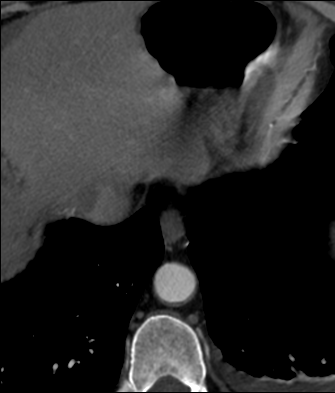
Transverse CT angiogram image through the aorta.
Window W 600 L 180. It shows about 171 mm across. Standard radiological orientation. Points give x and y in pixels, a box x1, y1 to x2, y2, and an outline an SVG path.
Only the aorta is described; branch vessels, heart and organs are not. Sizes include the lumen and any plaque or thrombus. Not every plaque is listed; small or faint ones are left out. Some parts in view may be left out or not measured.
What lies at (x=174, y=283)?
Contrast-filled lumen of the aorta.
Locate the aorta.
Outline M165 265L182 267L192 276L197 287V295L193 299L179 304H169L162 302L156 296V276Z.
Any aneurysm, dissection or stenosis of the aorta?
Not aneurysmal, dissected or narrowed.
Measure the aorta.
Diameter about 21 mm.
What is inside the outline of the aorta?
Contrast-filled lumen: near 260 HU. Non-calcified plaque or thrombus: (x=193, y=295), on the left posterior side.